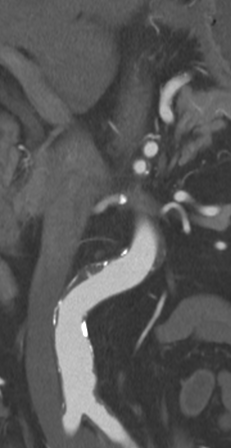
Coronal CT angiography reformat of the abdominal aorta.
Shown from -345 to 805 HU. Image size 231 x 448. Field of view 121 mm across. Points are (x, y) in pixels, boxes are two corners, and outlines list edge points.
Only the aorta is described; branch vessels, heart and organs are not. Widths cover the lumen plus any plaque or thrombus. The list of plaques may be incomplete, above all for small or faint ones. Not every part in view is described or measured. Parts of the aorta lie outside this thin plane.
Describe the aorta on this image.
Abdominal aorta outline (141, 225) (158, 229) (164, 246) (161, 262) (134, 285) (98, 301) (85, 311) (89, 314) (83, 319) (93, 350) (91, 392) (106, 406) (107, 414) (65, 414) (63, 377) (56, 372) (59, 359) (51, 327) (53, 311) (80, 271) (93, 263) (116, 260) (131, 247): no aneurysm, dissection or stenosis, up to about 18 mm wide on this picture. Non-calcified plaque or thrombus: outline (90, 266) (96, 267) (99, 271) (95, 274) (89, 272) (86, 275) (88, 277) (86, 280) (77, 284) (81, 271); outline (154, 229) (158, 230) (164, 246) (163, 257) (158, 266) (153, 265) (157, 248). Calcified plaque: (85, 332); (105, 263); (125, 252).